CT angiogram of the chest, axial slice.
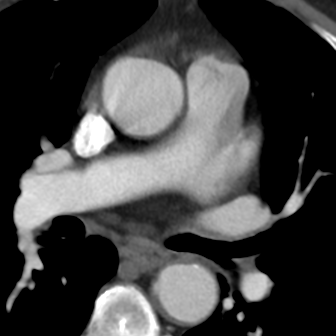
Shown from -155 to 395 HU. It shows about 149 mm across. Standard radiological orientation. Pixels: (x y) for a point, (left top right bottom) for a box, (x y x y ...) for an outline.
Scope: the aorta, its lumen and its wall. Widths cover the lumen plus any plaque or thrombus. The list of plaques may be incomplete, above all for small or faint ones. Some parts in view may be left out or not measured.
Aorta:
Ascending aorta outline (127 58 144 60 171 70 180 81 180 107 172 118 154 133 130 133 104 105 104 81 107 72 118 61): single lumen, without aneurysm or stenosis, diameter about 34 mm. Lumen: near 240 HU.
Descending thoracic aorta outline (175 262 193 263 203 268 213 280 215 301 207 312 195 321 169 317 155 301 155 286 161 273): not aneurysmal, dissected or narrowed, about 27 mm across.
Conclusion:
No aneurysm, dissection or stenosis here.